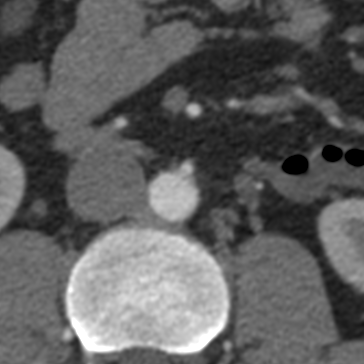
Axial CT angiogram image of the abdomen.
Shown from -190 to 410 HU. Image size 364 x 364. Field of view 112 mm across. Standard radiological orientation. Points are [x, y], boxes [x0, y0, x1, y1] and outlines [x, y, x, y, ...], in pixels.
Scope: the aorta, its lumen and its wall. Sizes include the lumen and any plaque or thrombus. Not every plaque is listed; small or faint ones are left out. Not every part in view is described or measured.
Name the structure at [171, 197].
Patent lumen of the abdominal aorta.
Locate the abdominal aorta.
Outline [162, 174, 178, 174, 196, 192, 194, 205, 180, 219, 167, 219, 151, 205, 151, 185].
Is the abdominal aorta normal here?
Unremarkable.
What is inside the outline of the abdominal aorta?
Patent lumen: about 250 HU.
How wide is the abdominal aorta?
Diameter about 14 mm.